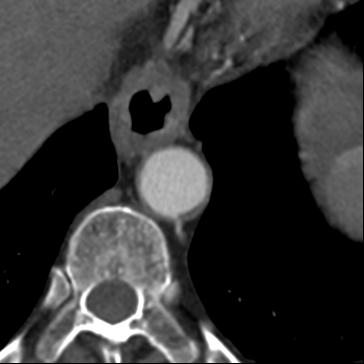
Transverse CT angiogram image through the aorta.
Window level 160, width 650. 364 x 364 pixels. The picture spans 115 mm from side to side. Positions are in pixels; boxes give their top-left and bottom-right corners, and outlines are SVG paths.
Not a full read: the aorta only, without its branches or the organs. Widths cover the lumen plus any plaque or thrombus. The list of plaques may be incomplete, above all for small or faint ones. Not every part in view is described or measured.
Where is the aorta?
x1=141 y1=150 x2=208 y2=219.
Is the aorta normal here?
Not aneurysmal, dissected or narrowed.
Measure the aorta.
Measuring 23 by 21 mm.
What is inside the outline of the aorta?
Patent lumen: near 280 HU.